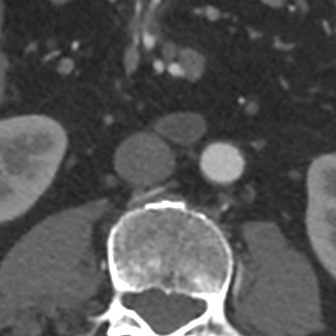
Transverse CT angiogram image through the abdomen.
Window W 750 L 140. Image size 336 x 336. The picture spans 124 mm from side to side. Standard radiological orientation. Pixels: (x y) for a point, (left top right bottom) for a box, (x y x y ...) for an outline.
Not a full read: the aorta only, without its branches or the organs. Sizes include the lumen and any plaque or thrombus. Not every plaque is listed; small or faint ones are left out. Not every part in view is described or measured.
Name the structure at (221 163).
Patent lumen of the abdominal aorta.
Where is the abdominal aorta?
(202 145 241 181).
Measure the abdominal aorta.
15 x 13 mm.
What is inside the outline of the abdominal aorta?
Patent lumen: about 290 HU.
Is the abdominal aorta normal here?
Single lumen, without aneurysm or stenosis.